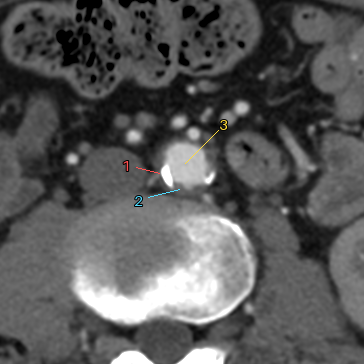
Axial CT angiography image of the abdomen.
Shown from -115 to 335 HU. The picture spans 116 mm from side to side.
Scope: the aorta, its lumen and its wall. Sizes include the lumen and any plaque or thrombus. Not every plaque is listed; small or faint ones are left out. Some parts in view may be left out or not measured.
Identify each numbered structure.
1. Wall calcification in the abdominal aorta.
2. Non-calcified wall material in the abdominal aorta.
3. Patent lumen of the abdominal aorta.
No aneurysm, dissection or stenosis here. Atherosclerosis, with calcified and non-calcified wall material.